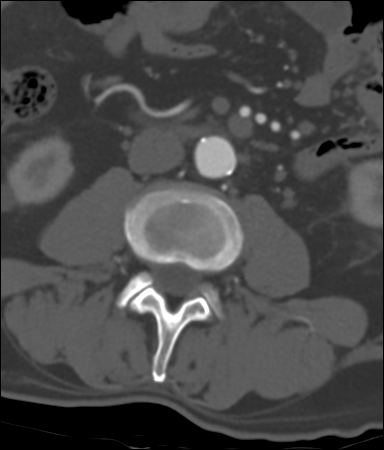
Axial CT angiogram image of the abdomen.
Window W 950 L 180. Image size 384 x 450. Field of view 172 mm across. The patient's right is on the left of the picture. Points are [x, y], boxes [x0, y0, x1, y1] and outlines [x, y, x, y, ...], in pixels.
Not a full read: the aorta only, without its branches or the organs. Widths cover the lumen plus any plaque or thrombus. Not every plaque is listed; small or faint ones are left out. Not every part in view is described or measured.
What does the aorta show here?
Abdominal aorta [195, 137, 234, 177]: not aneurysmal, dissected or narrowed, measuring 20 by 18 mm. Calcified plaque: [229, 172], along the left posterior wall.